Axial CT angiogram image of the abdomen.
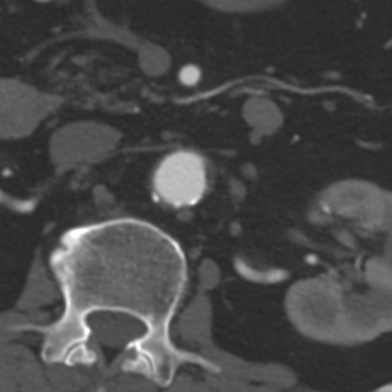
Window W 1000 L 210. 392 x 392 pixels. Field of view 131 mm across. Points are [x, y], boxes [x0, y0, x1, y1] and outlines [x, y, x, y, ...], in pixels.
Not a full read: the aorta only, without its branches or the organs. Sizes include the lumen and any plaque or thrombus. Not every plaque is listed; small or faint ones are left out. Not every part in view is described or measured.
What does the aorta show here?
Abdominal aorta [154, 149, 211, 204]: no aneurysm, dissection or stenosis, measuring 21 by 18 mm. Contrast-filled lumen: [181, 175]. Calcified plaque: [193, 201], along the left posterior wall.